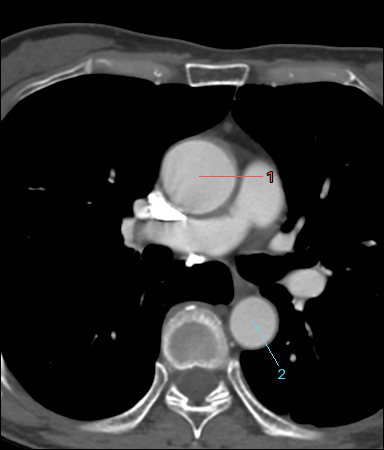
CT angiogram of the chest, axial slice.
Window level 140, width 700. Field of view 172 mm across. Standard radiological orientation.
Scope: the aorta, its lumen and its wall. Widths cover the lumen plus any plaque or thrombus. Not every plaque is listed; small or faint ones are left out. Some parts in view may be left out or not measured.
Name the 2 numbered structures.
1. Contrast-filled lumen of the ascending aorta.
2. Contrast-filled lumen of the descending thoracic aorta.
Borderline calibre of the ascending aorta.